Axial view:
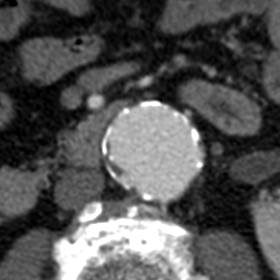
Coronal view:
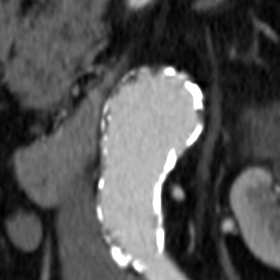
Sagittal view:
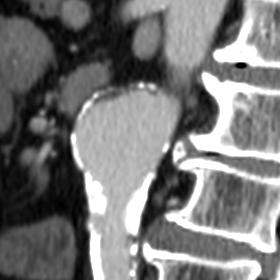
CT angiogram close-ups of the aorta: axial, coronal and sagittal.
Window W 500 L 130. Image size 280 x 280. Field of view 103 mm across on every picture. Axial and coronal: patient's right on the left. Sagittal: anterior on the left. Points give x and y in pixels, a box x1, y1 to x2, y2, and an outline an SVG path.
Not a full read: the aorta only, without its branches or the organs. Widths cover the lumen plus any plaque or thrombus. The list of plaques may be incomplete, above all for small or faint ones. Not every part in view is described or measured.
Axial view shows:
Abdominal aorta outline M144 100L165 102L171 109L181 111L198 132L201 167L187 185L166 202L146 200L134 189H128L115 180L102 152L105 130L118 112L124 106H135Z: aneurysmal dilatation, diameter about 36 mm. Contrast-filled lumen: near 230 HU. Non-calcified wall material: (x=118, y=170), on the right posterior side. Calcified plaque: (x=104, y=150), on the right side; (x=126, y=111), along the right anterior wall; (x=147, y=197), on the posterior side; (x=154, y=103), along the anterior wall; (x=195, y=135), on the left anterior side; (x=199, y=164), on the left side.
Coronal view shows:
Abdominal aorta outline M141 68L177 71L198 86L202 131L176 157L161 186L165 258H113L93 210L106 168L100 162L106 158L100 152L102 112L106 102L119 93L122 79Z: aneurysmal dilatation, up to about 32 mm wide on this picture. Contrast-filled lumen: (x=150, y=116). Non-calcified wall material: (x=133, y=79); (x=154, y=71). Calcified plaque: (x=170, y=163); (x=194, y=136); (x=195, y=90).
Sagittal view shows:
Abdominal aorta outline M163 0H225L206 41L203 58L190 69L175 66L165 51L169 13L160 11Z: not aneurysmal, dissected or narrowed, only partly in this plane.
Abdominal aorta outline M135 84L177 91L170 98L177 105L175 124L168 136V151L155 163V178L137 227L139 249L133 259L138 262L137 277L93 278L88 262L90 210L85 174L74 161L70 136L84 101L100 91Z: aneurysmal, greatest width here about 32 mm. Contrast-filled lumen: (x=122, y=139). Non-calcified wall material: (x=117, y=93); (x=170, y=94). Calcified plaque: (x=95, y=243); (x=134, y=218); (x=134, y=249).
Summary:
Aneurysm of the abdominal aorta. Calcified and non-calcified wall material.